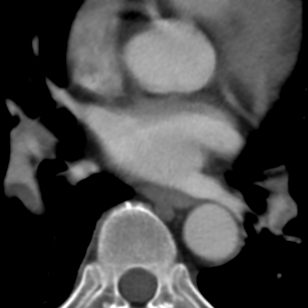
Axial CT angiography image of the chest.
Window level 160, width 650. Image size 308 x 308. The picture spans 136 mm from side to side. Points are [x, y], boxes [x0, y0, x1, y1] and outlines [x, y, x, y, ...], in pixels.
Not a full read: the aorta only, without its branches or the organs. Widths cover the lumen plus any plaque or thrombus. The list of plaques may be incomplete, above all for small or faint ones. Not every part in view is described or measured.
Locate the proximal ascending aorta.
Outline [159, 21, 186, 25, 194, 34, 201, 36, 213, 51, 213, 68, 200, 87, 193, 90, 156, 91, 129, 67, 129, 45, 138, 36, 154, 34].
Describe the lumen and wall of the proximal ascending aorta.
Contrast-filled lumen: near 250 HU.
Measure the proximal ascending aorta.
Short axis about 30 mm (oblique cut).
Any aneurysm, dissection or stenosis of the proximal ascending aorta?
No aneurysm, dissection or stenosis.
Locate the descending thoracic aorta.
Outline [203, 205, 219, 206, 233, 222, 236, 239, 234, 246, 225, 255, 201, 254, 186, 239, 188, 218].
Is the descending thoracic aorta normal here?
Single lumen, without aneurysm or stenosis.
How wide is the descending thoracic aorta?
Diameter about 23 mm.
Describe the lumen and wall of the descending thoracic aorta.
Contrast-filled lumen: near 230 HU.